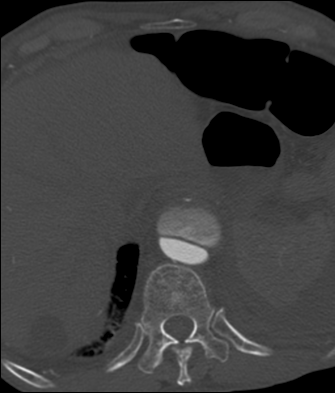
Transverse CT angiogram image through the aorta.
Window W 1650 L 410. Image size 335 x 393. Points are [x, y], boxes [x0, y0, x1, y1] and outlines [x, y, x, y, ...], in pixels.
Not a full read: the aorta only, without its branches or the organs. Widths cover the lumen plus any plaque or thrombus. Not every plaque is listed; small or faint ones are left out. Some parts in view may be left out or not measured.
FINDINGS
Aorta [152, 199, 223, 264]: dissection. True lumen: outline [160, 237, 175, 238, 197, 245, 207, 251, 206, 260, 198, 264, 174, 262, 160, 248], along the posterior wall. False lumen: outline [177, 208, 179, 210, 201, 210, 210, 215, 218, 226, 219, 235, 216, 242, 209, 247, 198, 244, 193, 240, 185, 239, 182, 236, 163, 235, 160, 233, 157, 228, 161, 216], near 260 HU. Non-calcified plaque or thrombus: [200, 205], on the anterior side.
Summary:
Dissection of the aorta.